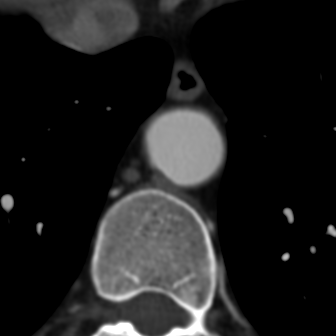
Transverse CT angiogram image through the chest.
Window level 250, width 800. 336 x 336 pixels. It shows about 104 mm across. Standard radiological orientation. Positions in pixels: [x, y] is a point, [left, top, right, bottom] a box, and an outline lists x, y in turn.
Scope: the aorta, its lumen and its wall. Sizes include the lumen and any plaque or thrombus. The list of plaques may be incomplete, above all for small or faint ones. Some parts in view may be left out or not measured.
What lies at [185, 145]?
Patent lumen of the descending thoracic aorta.
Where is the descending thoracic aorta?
Outline [172, 110, 200, 112, 221, 137, 221, 160, 198, 183, 174, 183, 150, 159, 148, 130, 161, 115].
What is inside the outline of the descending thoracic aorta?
Patent lumen: near 340 HU.
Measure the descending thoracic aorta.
24 x 22 mm.
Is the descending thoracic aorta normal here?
No aneurysm, dissection or stenosis.